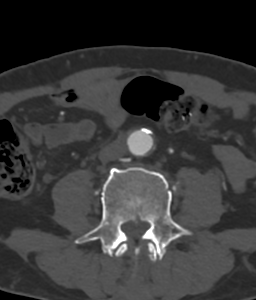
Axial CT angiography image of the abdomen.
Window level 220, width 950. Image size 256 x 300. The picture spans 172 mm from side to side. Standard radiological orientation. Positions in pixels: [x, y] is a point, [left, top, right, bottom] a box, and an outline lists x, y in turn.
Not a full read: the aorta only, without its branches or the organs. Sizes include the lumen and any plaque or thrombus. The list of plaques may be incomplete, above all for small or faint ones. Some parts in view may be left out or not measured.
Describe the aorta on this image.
Abdominal aorta: outline [141, 128, 148, 128, 150, 130, 152, 146, 143, 154, 135, 154, 129, 148, 128, 138, 132, 133]
- finding: single lumen, without aneurysm or stenosis
- size: 19 x 16 mm
- patent lumen: about 370 HU
- wall calcification: [147, 131], along the left anterior wall